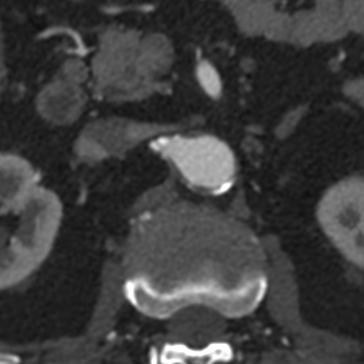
Transverse CT angiography image through the abdomen.
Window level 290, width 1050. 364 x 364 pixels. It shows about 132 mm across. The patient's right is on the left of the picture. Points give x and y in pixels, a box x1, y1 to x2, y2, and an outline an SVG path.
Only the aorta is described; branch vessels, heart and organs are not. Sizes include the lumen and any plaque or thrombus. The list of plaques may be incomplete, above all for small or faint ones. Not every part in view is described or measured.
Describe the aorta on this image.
Abdominal aorta x1=162 y1=136 x2=233 y2=194: not aneurysmal, dissected or narrowed, seen along its length, about 16 mm in width. Calcified plaque: (x=164, y=141); (x=225, y=186).